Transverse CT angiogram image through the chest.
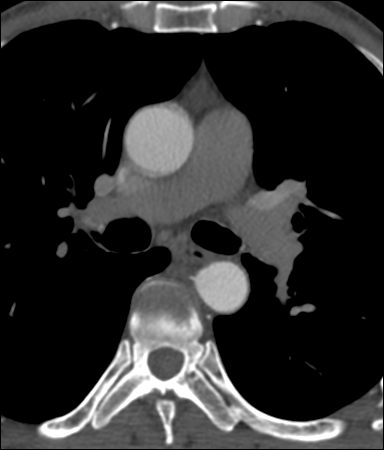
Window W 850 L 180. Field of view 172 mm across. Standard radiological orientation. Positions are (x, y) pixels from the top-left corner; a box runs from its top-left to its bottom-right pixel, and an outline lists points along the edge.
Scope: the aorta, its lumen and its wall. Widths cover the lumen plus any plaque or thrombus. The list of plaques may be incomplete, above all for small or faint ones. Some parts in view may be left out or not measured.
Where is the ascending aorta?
Outline (149, 108) (165, 108) (178, 113) (191, 128) (191, 147) (185, 159) (173, 170) (145, 168) (138, 164) (128, 151) (126, 135) (129, 126) (139, 113).
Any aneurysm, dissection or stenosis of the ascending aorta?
No aneurysm, dissection or stenosis.
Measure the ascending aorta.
Measuring 30 by 29 mm.
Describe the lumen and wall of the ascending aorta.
Patent lumen: near 300 HU.
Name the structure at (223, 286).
Patent lumen of the descending thoracic aorta.
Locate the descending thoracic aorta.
Outline (214, 263) (232, 263) (245, 276) (245, 296) (233, 309) (214, 309) (197, 289) (197, 276).
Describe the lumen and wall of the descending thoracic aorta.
Patent lumen: near 360 HU.
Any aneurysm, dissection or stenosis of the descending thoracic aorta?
Not aneurysmal, dissected or narrowed.
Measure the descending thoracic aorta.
23 x 21 mm.